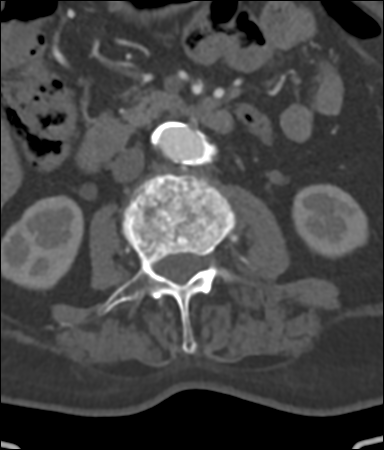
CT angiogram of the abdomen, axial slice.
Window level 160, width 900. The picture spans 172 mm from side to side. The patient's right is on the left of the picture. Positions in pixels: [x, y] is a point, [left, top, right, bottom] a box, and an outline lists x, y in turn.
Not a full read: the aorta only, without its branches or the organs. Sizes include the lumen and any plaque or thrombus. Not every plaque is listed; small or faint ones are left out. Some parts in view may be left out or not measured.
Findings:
Abdominal aorta [152, 123, 213, 164]: no aneurysm, dissection or stenosis, short axis about 16 mm, close to where it divides. Lumen: outline [165, 129, 189, 129, 194, 132, 200, 140, 201, 155, 174, 161, 171, 152, 164, 150, 158, 143, 158, 138], near 340 HU. Wall calcification: [156, 134]; [199, 161].
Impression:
No aneurysm, dissection or stenosis here. Atherosclerosis, with aortic wall calcification.